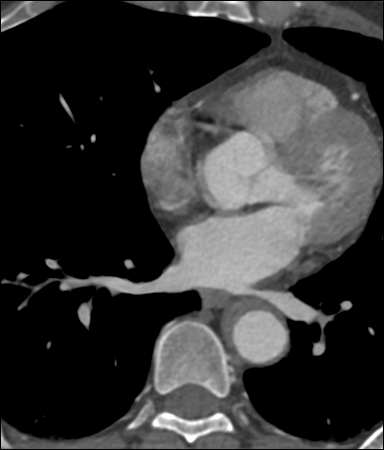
Transverse CT angiogram image through the chest.
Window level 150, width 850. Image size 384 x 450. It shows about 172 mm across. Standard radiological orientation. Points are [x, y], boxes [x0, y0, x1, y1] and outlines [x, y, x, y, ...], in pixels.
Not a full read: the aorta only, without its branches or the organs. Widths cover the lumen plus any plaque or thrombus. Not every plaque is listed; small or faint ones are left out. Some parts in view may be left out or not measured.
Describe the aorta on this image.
Descending thoracic aorta [222, 296, 285, 362]: non-enhancing wall thickening beside the lumen, measuring 32 by 27 mm. Lumen: outline [252, 311, 269, 312, 285, 330, 282, 350, 263, 362, 254, 362, 242, 356, 233, 340, 237, 321], along the left posterior wall, taking 65% of the vessel's area, about 300 HU. Wall thickening: outline [237, 296, 257, 296, 271, 302, 281, 312, 284, 323, 269, 311, 253, 309, 236, 321, 231, 334, 233, 344, 230, 344, 222, 333, 222, 317, 227, 306], on the right anterior side, near 60 HU.